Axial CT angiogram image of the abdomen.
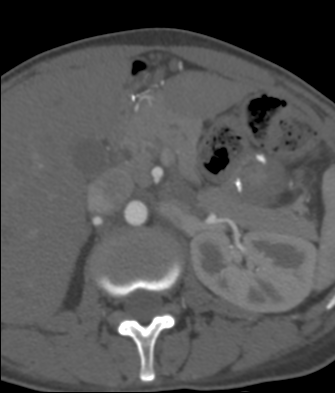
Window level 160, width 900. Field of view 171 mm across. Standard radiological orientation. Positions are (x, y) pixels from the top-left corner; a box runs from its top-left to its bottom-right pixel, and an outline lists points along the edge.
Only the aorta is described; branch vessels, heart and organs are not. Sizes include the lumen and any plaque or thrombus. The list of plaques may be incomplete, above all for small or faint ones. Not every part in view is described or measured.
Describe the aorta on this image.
Abdominal aorta (124, 200)-(146, 224): normal, diameter about 12 mm. Patent lumen: about 320 HU.